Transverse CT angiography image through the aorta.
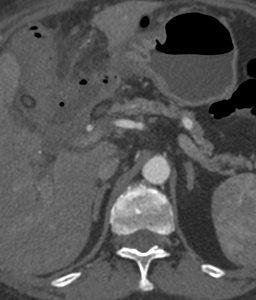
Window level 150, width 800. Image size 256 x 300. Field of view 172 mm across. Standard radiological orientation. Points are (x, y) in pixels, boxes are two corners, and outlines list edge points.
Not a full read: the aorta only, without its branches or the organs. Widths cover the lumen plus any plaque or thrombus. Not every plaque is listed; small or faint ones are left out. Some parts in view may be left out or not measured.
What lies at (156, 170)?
Contrast-filled lumen of the aorta.
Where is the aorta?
(144, 157)-(168, 182).
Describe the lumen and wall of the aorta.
Contrast-filled lumen: near 310 HU.
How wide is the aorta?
18 x 16 mm.
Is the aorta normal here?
No aneurysm, dissection or stenosis.